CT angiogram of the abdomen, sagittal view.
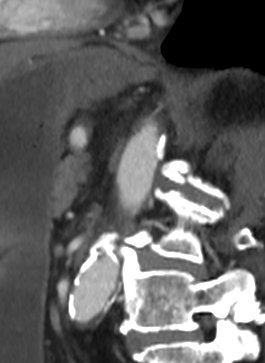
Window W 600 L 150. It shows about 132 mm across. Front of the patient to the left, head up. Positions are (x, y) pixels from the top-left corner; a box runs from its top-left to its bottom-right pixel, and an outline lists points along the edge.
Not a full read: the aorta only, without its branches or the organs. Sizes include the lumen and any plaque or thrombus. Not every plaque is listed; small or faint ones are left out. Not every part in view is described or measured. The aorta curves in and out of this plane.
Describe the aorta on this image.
Abdominal aorta: (117, 125)-(166, 205)
- finding: not aneurysmal, dissected or narrowed
- size: greatest width here about 19 mm
- non-calcified wall material: outline (162, 159) (164, 161) (159, 168) (160, 175) (154, 176) (153, 171) (157, 161), about 60 HU
- wall calcification: (161, 142)
Abdominal aorta: (69, 241)-(121, 325)
- finding: no aneurysm, dissection or stenosis
- size: only partly in this plane
- contrast-filled lumen: outline (107, 254) (118, 265) (114, 287) (110, 290) (101, 309) (88, 319) (79, 319) (75, 314) (73, 292) (84, 271) (95, 260) (100, 260)
- non-calcified wall material: outline (102, 308) (106, 310) (103, 318) (99, 317) (92, 324) (78, 325) (78, 320) (89, 320), near 70 HU
- wall calcification: (71, 310); (84, 267)